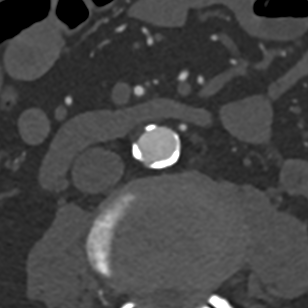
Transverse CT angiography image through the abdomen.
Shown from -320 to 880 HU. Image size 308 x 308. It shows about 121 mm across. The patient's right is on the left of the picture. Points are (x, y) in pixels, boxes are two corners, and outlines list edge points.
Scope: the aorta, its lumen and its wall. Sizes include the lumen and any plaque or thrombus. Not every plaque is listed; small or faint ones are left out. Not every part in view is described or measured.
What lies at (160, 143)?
Contrast-filled lumen of the abdominal aorta.
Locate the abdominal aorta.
Outline (150, 122) (157, 122) (168, 129) (183, 149) (183, 158) (178, 165) (166, 170) (150, 170) (133, 155) (133, 146) (141, 138) (143, 127).
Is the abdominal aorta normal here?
No aneurysm, dissection or stenosis.
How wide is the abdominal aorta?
20 x 17 mm.
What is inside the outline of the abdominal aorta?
Contrast-filled lumen: (160, 143), about 430 HU. Wall calcification: (136, 153), along the right wall; (150, 127), along the anterior wall; (157, 165), on the posterior side.